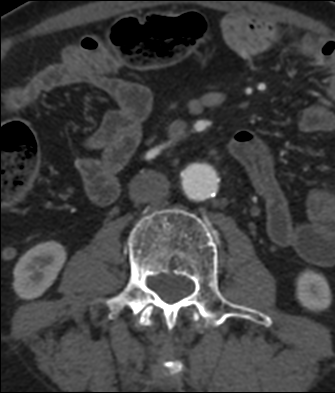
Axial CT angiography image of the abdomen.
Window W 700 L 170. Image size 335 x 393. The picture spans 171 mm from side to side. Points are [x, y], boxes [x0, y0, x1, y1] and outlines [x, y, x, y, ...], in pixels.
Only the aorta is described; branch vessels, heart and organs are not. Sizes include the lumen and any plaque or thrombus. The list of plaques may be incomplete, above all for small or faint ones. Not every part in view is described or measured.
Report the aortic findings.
Abdominal aorta [181, 162, 219, 201]: not aneurysmal, dissected or narrowed, diameter about 20 mm. Wall calcification: [213, 194], on the left posterior side.